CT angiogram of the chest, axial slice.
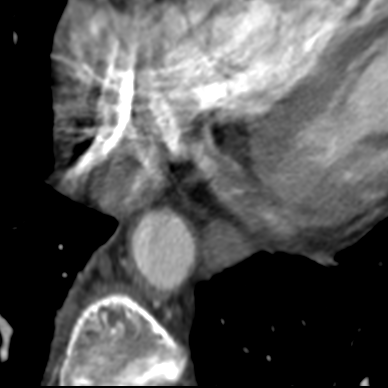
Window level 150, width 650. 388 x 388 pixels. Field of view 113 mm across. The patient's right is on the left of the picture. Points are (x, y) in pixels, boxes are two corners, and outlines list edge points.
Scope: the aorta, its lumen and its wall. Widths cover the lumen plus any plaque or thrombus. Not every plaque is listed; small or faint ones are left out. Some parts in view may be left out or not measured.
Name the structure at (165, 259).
Contrast-filled lumen of the descending thoracic aorta.
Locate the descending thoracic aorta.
(128, 215)-(191, 295).
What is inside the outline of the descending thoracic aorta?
Contrast-filled lumen: (165, 259). Non-calcified wall material: (146, 282), along the right posterior wall.
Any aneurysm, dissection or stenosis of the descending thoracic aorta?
No aneurysm, dissection or stenosis.
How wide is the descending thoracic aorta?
About 19 mm wide, cut at a slant.